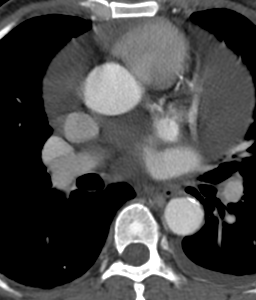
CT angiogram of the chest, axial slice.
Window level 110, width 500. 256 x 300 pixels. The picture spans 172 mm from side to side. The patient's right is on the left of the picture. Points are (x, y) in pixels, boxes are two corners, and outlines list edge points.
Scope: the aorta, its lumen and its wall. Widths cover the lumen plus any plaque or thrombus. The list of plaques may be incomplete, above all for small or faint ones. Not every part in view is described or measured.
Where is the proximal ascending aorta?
(84, 63)-(141, 114).
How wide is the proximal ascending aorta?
38 x 34 mm.
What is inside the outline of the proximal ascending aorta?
Contrast-filled lumen: near 220 HU.
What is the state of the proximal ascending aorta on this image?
Slightly wide (borderline), with no dissection or stenosis.
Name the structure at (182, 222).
Contrast-filled lumen of the descending thoracic aorta.
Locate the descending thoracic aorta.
(165, 198)-(203, 234).
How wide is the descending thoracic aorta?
26 x 25 mm.
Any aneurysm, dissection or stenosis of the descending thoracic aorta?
No aneurysm, dissection or stenosis.
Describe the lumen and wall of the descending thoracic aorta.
Contrast-filled lumen: near 230 HU.